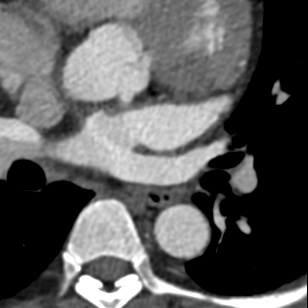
Axial CT angiography image of the chest.
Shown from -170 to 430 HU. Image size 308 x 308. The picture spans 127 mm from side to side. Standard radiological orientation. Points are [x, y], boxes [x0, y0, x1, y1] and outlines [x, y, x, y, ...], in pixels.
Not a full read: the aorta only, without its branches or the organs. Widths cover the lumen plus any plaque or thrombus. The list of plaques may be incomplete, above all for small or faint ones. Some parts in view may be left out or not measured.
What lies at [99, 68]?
Contrast-filled lumen of the ascending aorta.
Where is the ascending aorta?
[65, 26, 148, 100].
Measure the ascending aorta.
Short axis about 27 mm (oblique cut).
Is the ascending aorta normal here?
No aneurysm, dissection or stenosis.
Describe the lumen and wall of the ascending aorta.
Contrast-filled lumen: near 290 HU.
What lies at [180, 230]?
Contrast-filled lumen of the descending thoracic aorta.
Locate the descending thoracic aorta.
[155, 206, 206, 255].
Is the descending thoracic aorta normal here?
Unremarkable.
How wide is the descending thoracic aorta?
Measuring 22 by 20 mm.
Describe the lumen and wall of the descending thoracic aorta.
Contrast-filled lumen: near 260 HU.